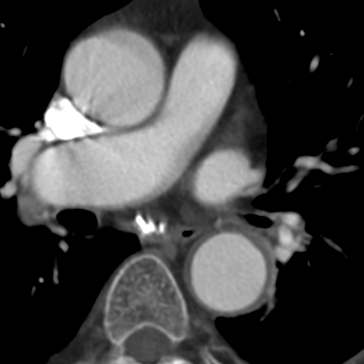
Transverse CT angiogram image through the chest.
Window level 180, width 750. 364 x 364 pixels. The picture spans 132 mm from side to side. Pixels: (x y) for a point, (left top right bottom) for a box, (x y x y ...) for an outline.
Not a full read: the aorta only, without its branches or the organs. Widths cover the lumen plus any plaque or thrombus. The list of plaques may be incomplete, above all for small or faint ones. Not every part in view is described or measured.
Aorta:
Ascending aorta outline (109 34 141 36 159 60 161 90 157 101 135 123 112 125 86 108 66 84 66 64 72 52 89 39): no aneurysm, dissection or stenosis, about 34 mm across.
Descending aorta outline (221 235 241 236 260 253 264 262 262 285 242 307 219 309 205 302 195 290 193 261 204 244): no aneurysm, dissection or stenosis, about 27 mm across.
Summary:
No aneurysm, dissection or stenosis here.